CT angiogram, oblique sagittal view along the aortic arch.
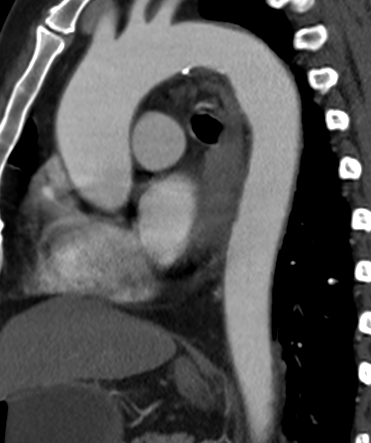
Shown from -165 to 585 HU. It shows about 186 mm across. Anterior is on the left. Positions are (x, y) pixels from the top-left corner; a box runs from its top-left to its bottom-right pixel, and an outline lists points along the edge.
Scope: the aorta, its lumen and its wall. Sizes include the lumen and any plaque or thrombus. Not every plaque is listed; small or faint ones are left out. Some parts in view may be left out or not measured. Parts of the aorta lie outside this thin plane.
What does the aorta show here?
Aorta from the ascending part to the descending thoracic part (58, 17)-(296, 432): borderline calibre in the ascending part; not dissected or narrowed, up to about 35 mm wide on this picture. Calcified plaque: (185, 71).